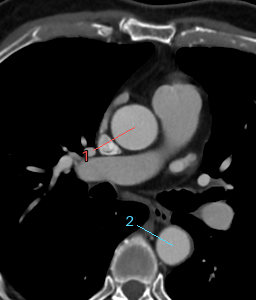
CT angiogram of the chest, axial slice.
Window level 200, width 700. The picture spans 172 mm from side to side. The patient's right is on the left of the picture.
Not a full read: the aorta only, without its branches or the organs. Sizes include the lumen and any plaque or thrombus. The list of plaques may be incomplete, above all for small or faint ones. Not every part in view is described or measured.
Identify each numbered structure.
1. Contrast-filled lumen of the proximal ascending aorta.
2. Contrast-filled lumen of the descending aorta.
No aneurysm, dissection or stenosis here.